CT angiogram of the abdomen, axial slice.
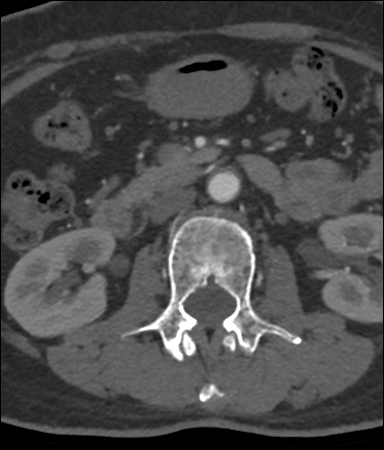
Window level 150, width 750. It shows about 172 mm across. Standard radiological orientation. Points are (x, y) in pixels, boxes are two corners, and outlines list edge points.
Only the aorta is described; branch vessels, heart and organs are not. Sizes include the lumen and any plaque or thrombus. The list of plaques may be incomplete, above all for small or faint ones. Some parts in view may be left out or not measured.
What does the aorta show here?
Abdominal aorta (210, 176)-(236, 198): not aneurysmal, dissected or narrowed, measuring 13 by 10 mm.